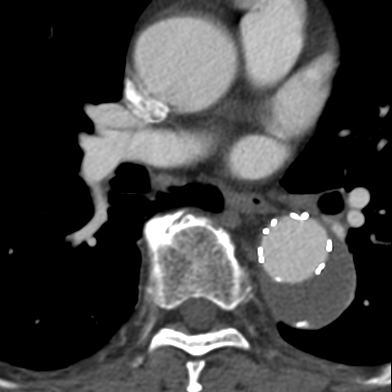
Axial CT angiogram image of the chest.
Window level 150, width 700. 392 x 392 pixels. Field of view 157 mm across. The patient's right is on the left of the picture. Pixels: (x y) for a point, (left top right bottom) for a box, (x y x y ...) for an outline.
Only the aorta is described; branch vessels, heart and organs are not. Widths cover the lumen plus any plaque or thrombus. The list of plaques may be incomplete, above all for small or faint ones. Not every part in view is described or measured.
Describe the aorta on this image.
Proximal ascending aorta: (134 16 237 111)
- finding: wider than usual
- size: diameter about 40 mm
Descending aorta: (261 216 354 327)
- finding: dissection
- size: 47 x 37 mm
- true lumen: (292 253), along the right anterior wall
- non-calcified wall material: outline (321 221 336 233 354 265 351 297 341 313 323 326 310 327 307 319 288 324 271 308 261 285 261 270 270 276 271 281 290 285 297 285 314 273 322 273 332 247 327 245 330 238), on the left posterior side, about 40 HU
Bright stent struts ring the lumen.